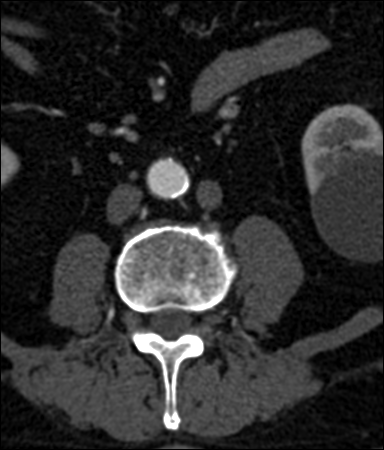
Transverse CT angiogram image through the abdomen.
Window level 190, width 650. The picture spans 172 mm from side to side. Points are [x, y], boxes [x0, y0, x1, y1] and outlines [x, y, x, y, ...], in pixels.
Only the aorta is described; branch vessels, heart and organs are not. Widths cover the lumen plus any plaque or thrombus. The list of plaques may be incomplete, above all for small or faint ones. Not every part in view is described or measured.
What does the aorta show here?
Abdominal aorta: [147, 159, 191, 197]
- finding: single lumen, without aneurysm or stenosis
- size: measuring 21 by 17 mm
- contrast-filled lumen: outline [165, 159, 172, 160, 185, 170, 182, 185, 177, 191, 172, 192, 170, 197, 156, 194, 147, 182, 149, 169, 156, 162], about 290 HU
- calcified plaque: [185, 186], on the left posterior side